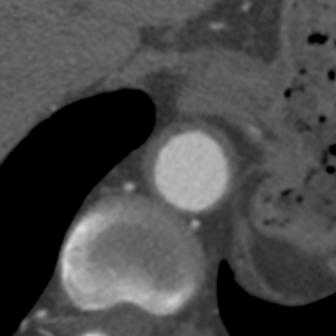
Axial CT angiography image of the aorta.
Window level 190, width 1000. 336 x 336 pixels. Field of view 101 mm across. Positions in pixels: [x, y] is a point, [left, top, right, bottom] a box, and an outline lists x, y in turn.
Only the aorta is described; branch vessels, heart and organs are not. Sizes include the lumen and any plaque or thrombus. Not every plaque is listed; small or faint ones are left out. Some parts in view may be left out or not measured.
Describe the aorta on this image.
Aorta: outline [186, 132, 201, 132, 213, 139, 226, 159, 224, 191, 204, 209, 177, 207, 154, 182, 156, 151, 172, 137]
- finding: not aneurysmal, dissected or narrowed
- size: about 23 mm across